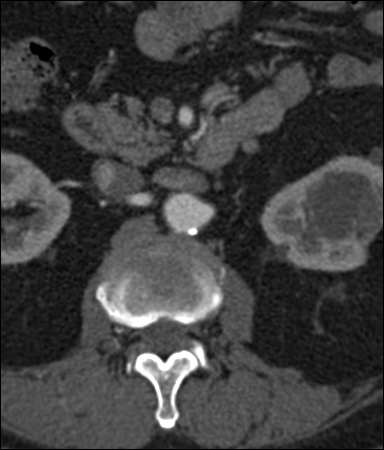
CT angiography of the abdomen, axial slice.
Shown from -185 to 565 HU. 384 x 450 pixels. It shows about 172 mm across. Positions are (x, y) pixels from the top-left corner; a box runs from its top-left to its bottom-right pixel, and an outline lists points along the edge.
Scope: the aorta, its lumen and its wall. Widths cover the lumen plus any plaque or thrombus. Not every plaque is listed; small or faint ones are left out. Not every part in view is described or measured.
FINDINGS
Abdominal aorta (165, 194)-(210, 234): single lumen, without aneurysm or stenosis, 21 x 18 mm. Contrast-filled lumen: near 290 HU. Wall calcification: (193, 231), along the posterior wall.
IMPRESSION
No aneurysm, dissection or stenosis here. Atherosclerosis, with calcified plaque.